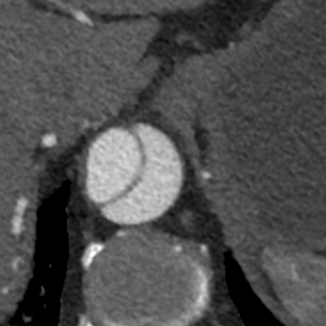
CT angiography of the aorta, axial slice.
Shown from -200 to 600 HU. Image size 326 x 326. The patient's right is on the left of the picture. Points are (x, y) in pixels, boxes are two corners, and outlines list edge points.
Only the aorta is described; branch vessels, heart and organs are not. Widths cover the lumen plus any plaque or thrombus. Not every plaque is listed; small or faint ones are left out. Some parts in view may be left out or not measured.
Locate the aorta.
Outline (138, 123) (149, 125) (168, 137) (182, 165) (182, 179) (173, 204) (159, 216) (138, 223) (117, 223) (108, 219) (100, 206) (89, 198) (87, 158) (91, 142) (99, 134) (110, 128) (133, 128).
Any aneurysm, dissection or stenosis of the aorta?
Dissection, with two lumens.
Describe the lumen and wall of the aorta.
True lumen: (115, 141), on the right anterior side, about 400 HU. False lumen: outline (138, 123) (149, 125) (168, 137) (178, 154) (182, 179) (173, 204) (159, 216) (138, 223) (117, 223) (110, 219) (112, 198) (123, 188) (134, 190) (137, 184) (130, 179) (137, 165) (137, 146) (132, 131), on the left side, near 380 HU.